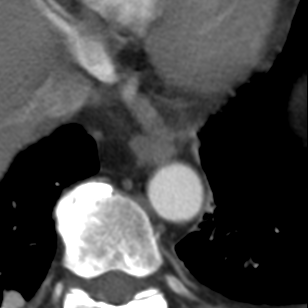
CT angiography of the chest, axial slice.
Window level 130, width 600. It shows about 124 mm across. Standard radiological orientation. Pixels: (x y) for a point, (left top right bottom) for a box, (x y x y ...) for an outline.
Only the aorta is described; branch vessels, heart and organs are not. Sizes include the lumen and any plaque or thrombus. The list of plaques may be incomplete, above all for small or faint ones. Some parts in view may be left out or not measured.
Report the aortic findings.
Descending thoracic aorta: outline (170 161 181 161 192 166 206 186 201 208 181 221 170 221 158 216 150 208 145 196 145 186 150 175)
- finding: single lumen, without aneurysm or stenosis
- size: measuring 24 by 24 mm
- contrast-filled lumen: outline (170 166 189 169 201 188 199 206 187 218 167 218 161 215 150 199 150 183 162 169)